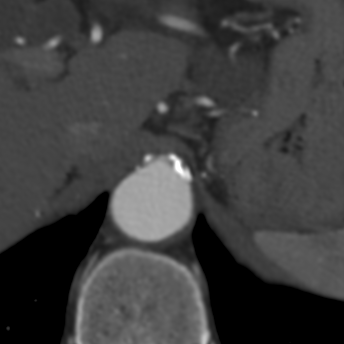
CT angiography of the aorta, axial slice.
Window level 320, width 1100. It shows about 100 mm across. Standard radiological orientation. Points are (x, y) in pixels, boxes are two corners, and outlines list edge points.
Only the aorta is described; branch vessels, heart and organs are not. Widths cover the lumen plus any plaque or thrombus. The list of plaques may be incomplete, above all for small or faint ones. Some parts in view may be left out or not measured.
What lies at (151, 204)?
Contrast-filled lumen of the aorta.
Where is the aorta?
(112, 159)-(191, 243).
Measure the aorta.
About 25 mm across.
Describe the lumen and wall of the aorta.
Contrast-filled lumen: near 470 HU. Wall calcification: (178, 167), on the left anterior side.
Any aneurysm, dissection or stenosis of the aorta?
No aneurysm, dissection or stenosis.